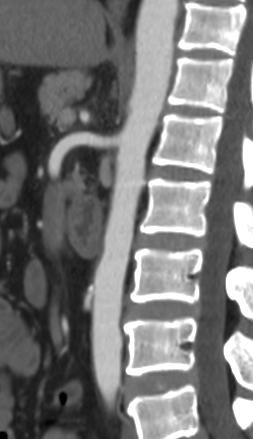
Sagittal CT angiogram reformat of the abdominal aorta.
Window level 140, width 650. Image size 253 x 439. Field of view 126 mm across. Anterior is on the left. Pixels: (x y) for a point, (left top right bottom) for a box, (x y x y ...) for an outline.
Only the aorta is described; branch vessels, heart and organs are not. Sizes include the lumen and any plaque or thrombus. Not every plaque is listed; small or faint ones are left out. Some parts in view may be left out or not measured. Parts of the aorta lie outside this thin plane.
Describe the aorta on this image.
Aorta from the descending thoracic part to the abdominal part outline (144 0 177 2 171 70 162 108 144 152 144 183 136 199 131 242 121 283 117 323 121 341 119 385 115 391 102 391 94 365 93 284 105 249 116 183 120 149 111 140 123 131 130 112 136 79 137 24): normal, greatest width here about 18 mm.